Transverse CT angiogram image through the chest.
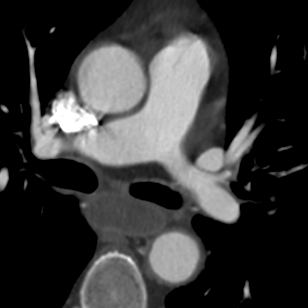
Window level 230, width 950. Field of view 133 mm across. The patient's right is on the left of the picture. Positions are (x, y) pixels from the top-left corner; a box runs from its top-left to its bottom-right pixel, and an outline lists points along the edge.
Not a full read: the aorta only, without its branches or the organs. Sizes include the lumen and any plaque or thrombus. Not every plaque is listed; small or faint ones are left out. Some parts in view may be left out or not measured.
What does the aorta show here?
Ascending aorta: (80, 47)-(143, 111)
- finding: no aneurysm, dissection or stenosis
- size: diameter about 28 mm
Descending aorta: (151, 233)-(197, 280)
- finding: single lumen, without aneurysm or stenosis
- size: diameter about 21 mm